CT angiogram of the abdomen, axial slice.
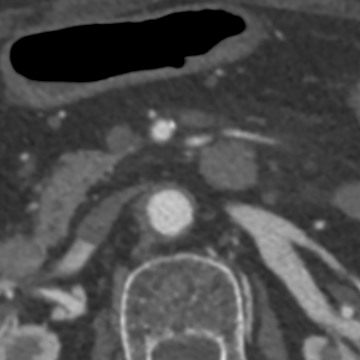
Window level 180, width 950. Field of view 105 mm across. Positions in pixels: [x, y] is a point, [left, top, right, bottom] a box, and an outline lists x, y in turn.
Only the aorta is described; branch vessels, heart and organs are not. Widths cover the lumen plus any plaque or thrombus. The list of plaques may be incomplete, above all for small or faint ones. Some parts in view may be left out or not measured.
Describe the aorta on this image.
[{"segment": "abdominal aorta", "location": "[139, 185, 191, 237]", "finding": "single lumen, without aneurysm or stenosis", "size": "diameter about 16 mm", "lumen": "[169, 211]", "non-calcified plaque or thrombus": "[144, 219], along the right wall"}]